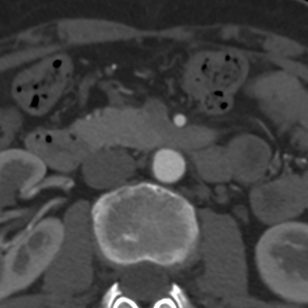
Axial CT angiography image of the abdomen.
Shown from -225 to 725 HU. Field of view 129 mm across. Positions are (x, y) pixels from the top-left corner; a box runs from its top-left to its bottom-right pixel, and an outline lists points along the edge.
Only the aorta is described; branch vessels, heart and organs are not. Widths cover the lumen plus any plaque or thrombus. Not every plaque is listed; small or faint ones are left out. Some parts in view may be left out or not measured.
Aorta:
Abdominal aorta (154, 151)-(182, 180): single lumen, without aneurysm or stenosis, about 13 mm across.
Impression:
No aneurysm, dissection or stenosis here.